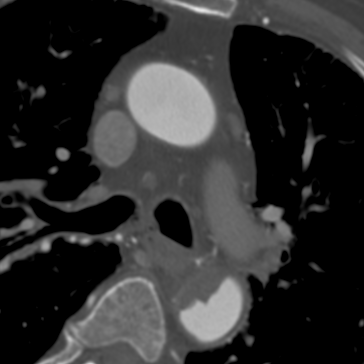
Transverse CT angiography image through the chest.
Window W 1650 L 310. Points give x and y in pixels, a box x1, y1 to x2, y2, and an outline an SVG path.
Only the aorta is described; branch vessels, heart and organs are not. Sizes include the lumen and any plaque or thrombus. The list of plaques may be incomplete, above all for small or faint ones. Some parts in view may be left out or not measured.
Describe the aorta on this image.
Ascending aorta outline M148 64H169L181 68L205 87L213 103L215 118L209 134L202 141L194 145L170 143L150 133L132 115L128 105V86Z: not aneurysmal, dissected or narrowed. Contrast-filled lumen: about 600 HU.
Descending aorta outline M204 270L231 278L242 298L239 314L231 328L213 340H200L190 332L181 321L175 303L181 283L188 276Z: non-enhancing thickening of the wall. Contrast-filled lumen: outline M227 278H231L239 289L242 298L239 314L231 328L221 336L200 340L185 327L180 313L197 302L206 303Z, along the left posterior wall, 65% of the cross-section. Wall thickening: outline M204 270L217 272L225 279L206 302L196 300L192 306L178 312L175 299L181 283L188 276Z, along the right anterior wall.